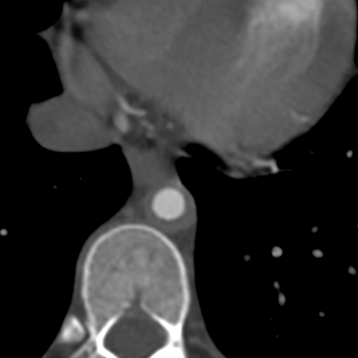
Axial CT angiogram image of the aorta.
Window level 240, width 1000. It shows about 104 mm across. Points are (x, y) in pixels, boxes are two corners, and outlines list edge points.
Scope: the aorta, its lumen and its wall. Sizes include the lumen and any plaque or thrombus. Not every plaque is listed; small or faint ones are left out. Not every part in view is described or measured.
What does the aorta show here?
Aorta: outline (161, 189) (175, 189) (183, 197) (183, 210) (176, 218) (161, 218) (154, 211) (154, 196)
- finding: single lumen, without aneurysm or stenosis
- size: about 9 mm across
- lumen: about 450 HU